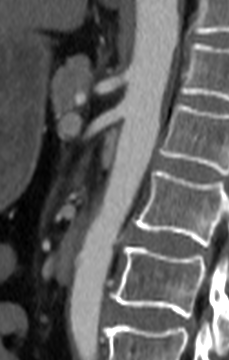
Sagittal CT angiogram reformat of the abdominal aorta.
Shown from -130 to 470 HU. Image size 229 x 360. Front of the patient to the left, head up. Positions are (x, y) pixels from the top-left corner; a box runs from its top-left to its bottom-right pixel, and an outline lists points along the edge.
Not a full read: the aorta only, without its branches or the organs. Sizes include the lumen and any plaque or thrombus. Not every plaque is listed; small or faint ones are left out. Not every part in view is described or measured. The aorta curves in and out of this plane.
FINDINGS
Aorta from the descending thoracic part to the abdominal part outline (135, 0) (177, 0) (179, 32) (161, 97) (156, 143) (112, 245) (99, 311) (97, 342) (75, 342) (70, 321) (75, 263) (86, 232) (103, 203) (124, 123) (124, 119) (115, 114) (115, 107) (126, 93) (127, 83) (120, 76) (133, 55) (137, 26): not aneurysmal, dissected or narrowed.
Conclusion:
No aneurysm, dissection or stenosis here.